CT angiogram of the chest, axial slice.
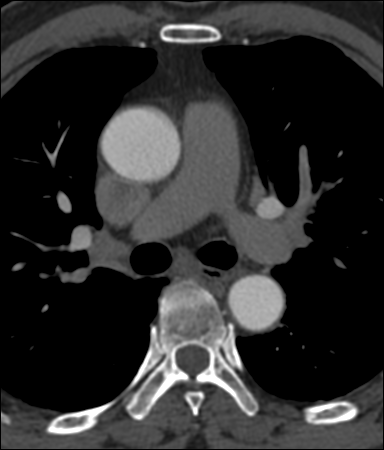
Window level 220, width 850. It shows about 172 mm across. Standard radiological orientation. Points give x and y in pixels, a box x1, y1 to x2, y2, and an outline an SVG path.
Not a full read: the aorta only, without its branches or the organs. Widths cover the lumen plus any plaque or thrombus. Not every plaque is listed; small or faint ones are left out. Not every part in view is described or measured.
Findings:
Ascending aorta outline M132 110L152 113L174 130L177 155L174 163L164 173L137 179L121 174L108 161L104 152L105 132L117 117Z: no aneurysm, dissection or stenosis, 34 x 30 mm.
Descending aorta outline M246 278H266L278 288L281 308L266 326L247 327L234 314L230 302L231 290Z: not aneurysmal, dissected or narrowed, 23 x 22 mm. Contrast-filled lumen: about 370 HU.
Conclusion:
No aneurysm, dissection or stenosis here.